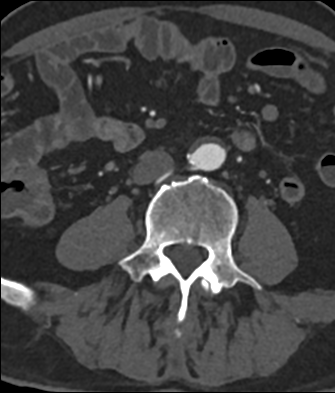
Transverse CT angiogram image through the abdomen.
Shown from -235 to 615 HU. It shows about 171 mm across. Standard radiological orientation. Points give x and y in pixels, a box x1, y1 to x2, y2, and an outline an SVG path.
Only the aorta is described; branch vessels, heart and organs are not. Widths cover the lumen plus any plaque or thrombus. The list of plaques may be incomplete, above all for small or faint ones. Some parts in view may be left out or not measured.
Findings:
Abdominal aorta outline M204 139L218 140L224 147V158L213 169L195 168L189 163V153L198 141Z: no aneurysm, dissection or stenosis, measuring 20 by 16 mm. Patent lumen: outline M205 144L214 146L217 151L219 148L224 151L222 155L224 158L213 169H206L204 165L198 168L191 158V155Z. Non-calcified plaque or thrombus: outline M204 139L218 140L223 146L205 143L192 152L194 145Z, along the anterior wall, about 20 HU.
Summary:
No aneurysm, dissection or stenosis here. Atherosclerosis, with non-calcified plaque or thrombus.